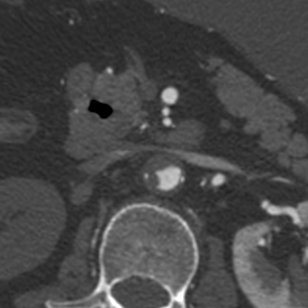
Axial CT angiography image of the abdomen.
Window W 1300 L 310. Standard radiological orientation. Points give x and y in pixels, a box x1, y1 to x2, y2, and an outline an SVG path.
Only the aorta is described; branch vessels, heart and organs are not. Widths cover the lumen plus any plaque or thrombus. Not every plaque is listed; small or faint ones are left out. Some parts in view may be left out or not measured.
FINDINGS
Abdominal aorta x1=142 y1=159 x2=184 y2=195: non-enhancing thickening of the wall that narrows the lumen. Lumen: outline M171 167L180 171L179 182L169 189H162L158 172Z, on the left side, taking 35% of the vessel's area, near 600 HU. Wall thickening: (x=152, y=172), near 60 HU.
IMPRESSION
Non-enhancing wall thickening of the abdominal aorta.